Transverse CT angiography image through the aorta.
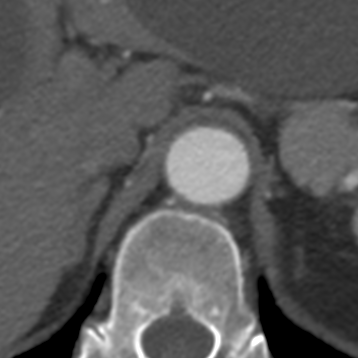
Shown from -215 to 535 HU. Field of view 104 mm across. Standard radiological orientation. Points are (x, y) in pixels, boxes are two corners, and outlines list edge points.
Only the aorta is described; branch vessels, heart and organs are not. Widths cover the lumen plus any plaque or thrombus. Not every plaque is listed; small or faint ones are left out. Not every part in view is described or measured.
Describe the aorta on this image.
Aorta: (167, 127)-(247, 202)
- finding: single lumen, without aneurysm or stenosis
- size: measuring 24 by 22 mm
- patent lumen: near 320 HU